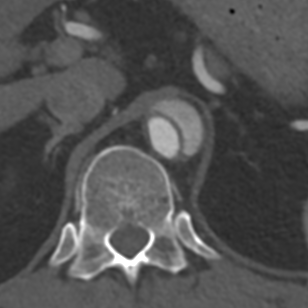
Axial CT angiogram image of the aorta.
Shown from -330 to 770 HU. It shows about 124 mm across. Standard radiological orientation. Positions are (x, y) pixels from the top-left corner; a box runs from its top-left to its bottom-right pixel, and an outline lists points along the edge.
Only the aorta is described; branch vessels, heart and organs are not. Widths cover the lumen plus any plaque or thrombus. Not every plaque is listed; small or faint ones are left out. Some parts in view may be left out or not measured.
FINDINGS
Aorta (148, 101)-(202, 157): dissected, with a true and a false lumen, diameter about 23 mm. True lumen: outline (157, 116) (169, 120) (179, 137) (179, 148) (173, 157) (160, 154) (151, 143) (148, 120), on the right posterior side. False lumen: outline (162, 101) (185, 103) (199, 117) (202, 137) (191, 154) (183, 152) (185, 140) (173, 115) (164, 109) (155, 109), on the left anterior side, about 260 HU.
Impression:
Dissection of the aorta.